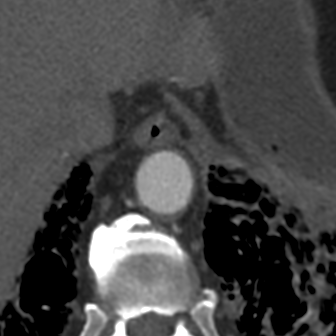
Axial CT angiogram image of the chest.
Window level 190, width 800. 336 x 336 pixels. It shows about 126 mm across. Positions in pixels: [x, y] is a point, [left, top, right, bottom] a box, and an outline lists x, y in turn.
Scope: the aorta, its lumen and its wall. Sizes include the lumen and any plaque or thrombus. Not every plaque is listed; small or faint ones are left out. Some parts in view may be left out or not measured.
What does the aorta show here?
Descending thoracic aorta [139, 145, 195, 216]: not aneurysmal, dissected or narrowed, about 21 mm wide, cut at a slant. Lumen: outline [161, 152, 169, 152, 184, 161, 190, 175, 191, 185, 186, 201, 173, 210, 154, 209, 144, 203, 139, 193, 140, 169, 149, 158], about 290 HU. Non-calcified plaque or thrombus: outline [161, 145, 175, 147, 186, 154, 195, 169, 194, 185, 191, 184, 185, 161, 169, 151, 155, 153, 142, 166, 139, 165, 149, 149], along the anterior wall.